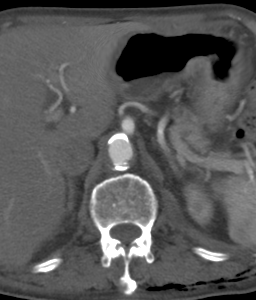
Transverse CT angiography image through the aorta.
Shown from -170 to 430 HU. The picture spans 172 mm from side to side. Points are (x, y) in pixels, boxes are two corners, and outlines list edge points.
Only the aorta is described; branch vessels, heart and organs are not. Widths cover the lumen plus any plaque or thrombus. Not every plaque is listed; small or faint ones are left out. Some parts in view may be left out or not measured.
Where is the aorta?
(103, 127)-(137, 173).
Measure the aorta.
30 x 22 mm.
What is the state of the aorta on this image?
Non-enhancing thickening of the wall that narrows the lumen.
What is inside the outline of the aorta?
Lumen: outline (117, 140) (123, 140) (130, 143) (131, 155) (125, 160) (124, 164) (117, 163) (110, 155) (110, 145), taking 35% of the vessel's area. Wall thickening: outline (106, 146) (109, 147) (110, 160) (113, 164) (108, 168) (103, 159) (103, 153), along the right wall; outline (132, 144) (136, 150) (137, 159) (134, 166) (128, 170) (129, 163) (127, 161) (132, 155), along the left posterior wall. Wall calcification: (111, 140), along the anterior wall; (120, 168), on the posterior side.